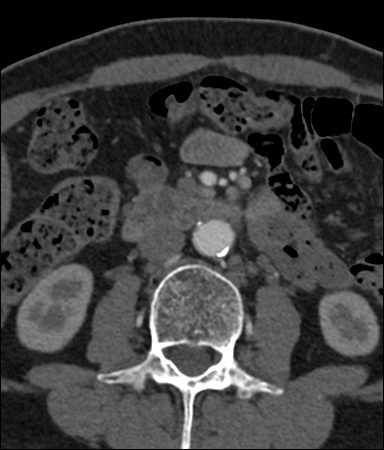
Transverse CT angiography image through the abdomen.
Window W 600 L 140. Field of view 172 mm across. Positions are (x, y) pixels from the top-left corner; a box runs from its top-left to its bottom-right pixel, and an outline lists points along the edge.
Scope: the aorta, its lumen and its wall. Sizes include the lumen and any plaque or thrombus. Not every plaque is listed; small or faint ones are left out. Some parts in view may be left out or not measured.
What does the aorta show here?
Abdominal aorta (194, 216)-(234, 257): not aneurysmal, dissected or narrowed, measuring 19 by 18 mm. Contrast-filled lumen: (212, 237). Calcified plaque: (199, 223), on the right anterior side; (224, 252), along the left posterior wall.